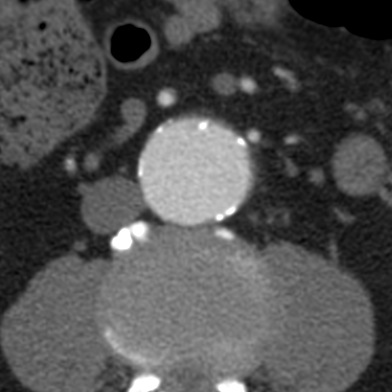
Transverse CT angiography image through the abdomen.
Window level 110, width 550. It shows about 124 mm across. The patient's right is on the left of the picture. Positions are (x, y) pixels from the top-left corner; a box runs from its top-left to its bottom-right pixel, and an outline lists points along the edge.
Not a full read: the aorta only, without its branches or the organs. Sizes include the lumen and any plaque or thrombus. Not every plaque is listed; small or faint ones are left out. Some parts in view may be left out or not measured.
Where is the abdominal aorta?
(139, 118)-(250, 225).
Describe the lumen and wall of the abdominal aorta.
Lumen: near 230 HU. Calcified plaque: (203, 125), along the anterior wall; (230, 211), on the left posterior side; (240, 141), along the left anterior wall.
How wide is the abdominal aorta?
About 35 mm across.
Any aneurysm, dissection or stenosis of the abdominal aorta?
Aneurysmal dilatation.